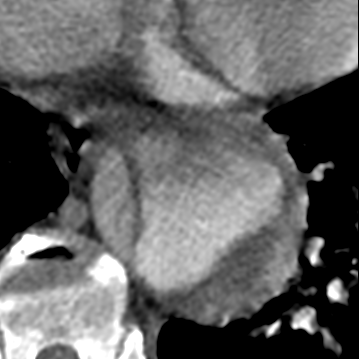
Axial CT angiogram image of the chest.
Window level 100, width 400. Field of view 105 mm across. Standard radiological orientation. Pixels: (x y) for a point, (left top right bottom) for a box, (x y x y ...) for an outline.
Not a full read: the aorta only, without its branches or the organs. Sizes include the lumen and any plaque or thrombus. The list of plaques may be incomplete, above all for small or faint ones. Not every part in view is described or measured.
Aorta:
Descending aorta (95 115 285 309): aneurysm with dissection, measuring 59 by 53 mm. True lumen: (117 229), on the right side, about 130 HU. False lumen: outline (157 141 161 143 160 154 168 146 173 151 166 161 157 161 151 155 153 166 147 170 141 166 137 146 143 143 147 148), on the right anterior side; outline (225 151 278 168 280 212 236 240 197 281 158 291 132 265 143 228 144 183 152 178 158 183 167 174 181 184 189 175 194 184 206 172 220 177 228 164 220 158). Non-calcified wall material: outline (157 115 239 131 270 158 219 144 214 163 193 156 208 167 200 177 181 166 183 182 171 173 158 180 152 168 169 163 175 149 143 137 135 143 144 169 142 228 135 229 127 170 110 146 130 124), along the anterior wall, about 20 HU.
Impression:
Aneurysm with dissection of the descending aorta.